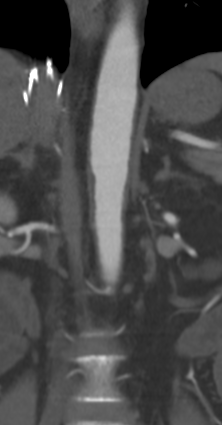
CT angiography of the abdomen, coronal view.
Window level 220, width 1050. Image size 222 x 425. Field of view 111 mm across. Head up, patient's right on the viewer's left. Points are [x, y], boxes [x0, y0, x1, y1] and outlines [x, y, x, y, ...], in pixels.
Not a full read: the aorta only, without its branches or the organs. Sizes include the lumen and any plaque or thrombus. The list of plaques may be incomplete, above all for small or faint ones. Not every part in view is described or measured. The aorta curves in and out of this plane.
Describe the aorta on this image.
Aorta from the descending thoracic part to the abdominal part [90, 5, 137, 282]: no aneurysm, dissection or stenosis, greatest width here about 20 mm.